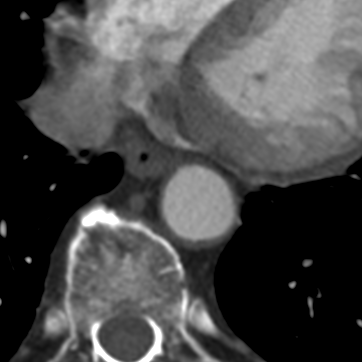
Axial CT angiography image of the chest.
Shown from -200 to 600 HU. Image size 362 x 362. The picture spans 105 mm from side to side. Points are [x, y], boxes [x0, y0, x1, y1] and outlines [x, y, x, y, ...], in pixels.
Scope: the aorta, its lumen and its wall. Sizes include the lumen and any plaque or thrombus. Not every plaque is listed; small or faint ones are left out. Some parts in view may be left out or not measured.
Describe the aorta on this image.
Descending aorta: outline [183, 167, 211, 170, 230, 191, 232, 221, 213, 238, 183, 238, 164, 217, 166, 187]
- finding: no aneurysm, dissection or stenosis
- size: diameter about 21 mm